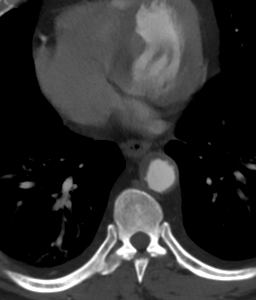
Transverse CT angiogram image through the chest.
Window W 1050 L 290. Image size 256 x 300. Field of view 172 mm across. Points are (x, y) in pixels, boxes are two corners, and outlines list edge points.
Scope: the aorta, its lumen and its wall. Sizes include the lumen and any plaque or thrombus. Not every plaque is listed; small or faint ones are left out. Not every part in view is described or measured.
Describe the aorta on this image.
Descending thoracic aorta (148, 160)-(173, 190): not aneurysmal, dissected or narrowed, measuring 20 by 17 mm.